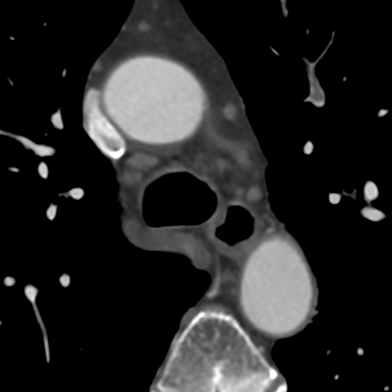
CT angiogram of the chest, axial slice.
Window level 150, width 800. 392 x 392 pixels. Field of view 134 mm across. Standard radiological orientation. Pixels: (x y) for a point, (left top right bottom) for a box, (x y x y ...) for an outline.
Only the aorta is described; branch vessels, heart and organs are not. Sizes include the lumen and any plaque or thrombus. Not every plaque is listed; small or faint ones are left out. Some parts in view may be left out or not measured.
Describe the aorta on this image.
Ascending aorta: outline (135 57 170 61 196 81 202 95 202 109 188 135 162 143 141 141 131 137 109 115 105 107 107 83 125 61)
- finding: no aneurysm, dissection or stenosis
- size: 34 x 29 mm
Descending thoracic aorta: outline (266 242 284 242 300 258 310 283 310 299 304 317 296 327 282 333 258 327 242 303 246 266 254 252)
- finding: not aneurysmal, dissected or narrowed
- size: short axis about 23 mm (oblique cut)